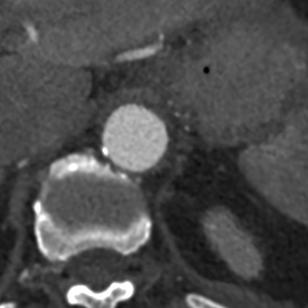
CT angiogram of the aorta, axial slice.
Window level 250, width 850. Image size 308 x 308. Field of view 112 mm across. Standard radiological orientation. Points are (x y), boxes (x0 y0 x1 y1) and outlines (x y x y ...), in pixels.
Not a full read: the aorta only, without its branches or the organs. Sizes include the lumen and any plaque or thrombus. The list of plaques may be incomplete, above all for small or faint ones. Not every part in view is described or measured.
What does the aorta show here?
Aorta (103 105 166 171): no aneurysm, dissection or stenosis, about 24 mm across.